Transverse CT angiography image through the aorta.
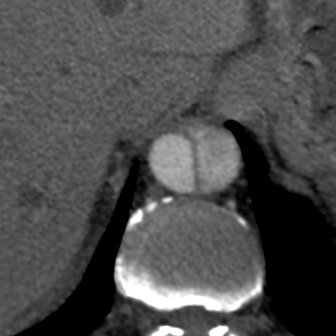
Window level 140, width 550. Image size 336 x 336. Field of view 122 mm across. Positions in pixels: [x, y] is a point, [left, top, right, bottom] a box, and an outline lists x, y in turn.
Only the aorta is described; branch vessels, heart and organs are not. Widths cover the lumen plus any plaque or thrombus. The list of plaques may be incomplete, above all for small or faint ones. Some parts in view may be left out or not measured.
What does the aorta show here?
Aorta: outline [180, 116, 203, 116, 221, 123, 229, 131, 236, 149, 233, 173, 219, 187, 203, 194, 173, 191, 156, 176, 151, 165, 152, 144, 158, 133]
- finding: dissected, with a true and a false lumen
- size: measuring 31 by 29 mm
- true lumen: outline [170, 134, 181, 136, 190, 146, 192, 188, 189, 191, 173, 189, 152, 168, 154, 146, 160, 138], along the right wall
- false lumen: outline [201, 142, 207, 145, 205, 150, 209, 156, 217, 160, 229, 152, 233, 154, 235, 165, 228, 178, 210, 181, 199, 169, 198, 146], on the left posterior side, about 180 HU
- non-calcified plaque or thrombus: [188, 126], along the anterior wall; [201, 185], on the posterior side